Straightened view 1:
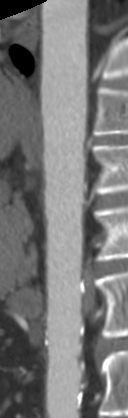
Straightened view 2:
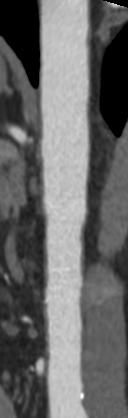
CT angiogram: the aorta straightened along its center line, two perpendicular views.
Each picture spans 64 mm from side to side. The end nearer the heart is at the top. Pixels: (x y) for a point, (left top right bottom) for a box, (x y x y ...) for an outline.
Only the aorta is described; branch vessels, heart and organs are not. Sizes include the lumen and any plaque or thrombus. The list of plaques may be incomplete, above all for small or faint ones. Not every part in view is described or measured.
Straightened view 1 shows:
Aorta from the descending thoracic part to the abdominal part (41 0 87 417): not aneurysmal, dissected or narrowed, up to about 22 mm wide on this picture. Calcified plaque: (79 397); (81 287); (81 330).
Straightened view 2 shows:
Aorta from the descending thoracic part to the abdominal part (41 0 88 417): not aneurysmal, dissected or narrowed, greatest width here about 23 mm. Calcified plaque: (81 395).
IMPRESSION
No aneurysm, dissection or stenosis here. Atherosclerosis, with calcified plaque.